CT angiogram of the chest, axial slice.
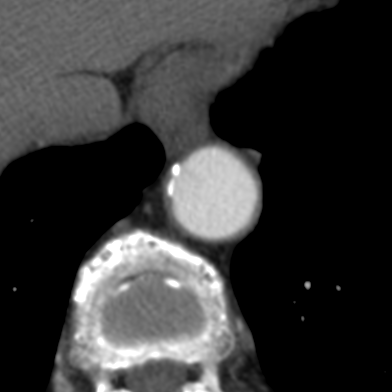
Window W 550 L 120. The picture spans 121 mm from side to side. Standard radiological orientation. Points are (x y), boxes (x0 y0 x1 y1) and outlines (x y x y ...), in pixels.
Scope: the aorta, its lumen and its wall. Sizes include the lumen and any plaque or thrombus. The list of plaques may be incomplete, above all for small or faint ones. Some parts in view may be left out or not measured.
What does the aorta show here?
Descending aorta (166 142 258 237): no aneurysm, dissection or stenosis, diameter about 29 mm. Calcified plaque: (175 169), on the right side.